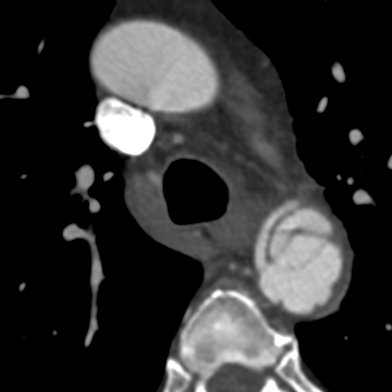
CT angiography of the chest, axial slice.
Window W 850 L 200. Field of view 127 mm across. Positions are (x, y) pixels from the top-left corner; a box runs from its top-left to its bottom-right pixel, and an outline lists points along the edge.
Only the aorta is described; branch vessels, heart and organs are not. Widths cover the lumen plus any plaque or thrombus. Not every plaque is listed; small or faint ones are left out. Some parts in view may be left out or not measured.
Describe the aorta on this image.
Ascending aorta (91, 21)-(216, 113): single lumen, without aneurysm or stenosis, short axis about 29 mm (oblique cut). Contrast-filled lumen: near 340 HU.
Descending aorta (255, 201)-(342, 314): dissection, with two lumens, 36 x 28 mm. True lumen: outline (286, 201) (298, 201) (300, 207) (317, 209) (330, 222) (332, 233) (317, 237) (294, 229) (295, 239) (289, 245) (274, 256) (263, 254) (255, 247) (261, 226), along the anterior wall. False lumen: outline (304, 232) (338, 244) (342, 266) (328, 301) (308, 314) (295, 314) (280, 303) (271, 303) (263, 295) (255, 256) (270, 261), on the posterior side, near 410 HU.
The ascending aorta is spared here and on the rest of the scan: Stanford type B.